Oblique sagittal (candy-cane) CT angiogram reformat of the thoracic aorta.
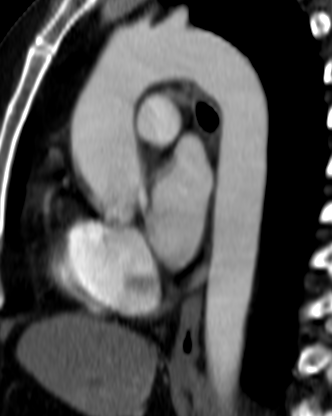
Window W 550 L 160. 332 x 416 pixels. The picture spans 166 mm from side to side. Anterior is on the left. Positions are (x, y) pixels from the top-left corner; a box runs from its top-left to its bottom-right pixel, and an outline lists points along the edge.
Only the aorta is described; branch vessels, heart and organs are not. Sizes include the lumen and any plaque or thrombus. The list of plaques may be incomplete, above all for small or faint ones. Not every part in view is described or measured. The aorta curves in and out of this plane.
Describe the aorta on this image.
[{"segment": "aorta from the ascending part to the descending thoracic part", "location": "outline (171, 16) (185, 16) (186, 29) (206, 31) (234, 49) (253, 72) (265, 107) (264, 182) (249, 297) (233, 378) (222, 394) (207, 347) (224, 124) (218, 101) (180, 75) (140, 91) (132, 103) (132, 131) (141, 198) (98, 198) (73, 150) (74, 114) (115, 34) (143, 19) (153, 27)", "finding": "not aneurysmal, dissected or narrowed", "size": "up to about 30 mm wide on this picture"}]